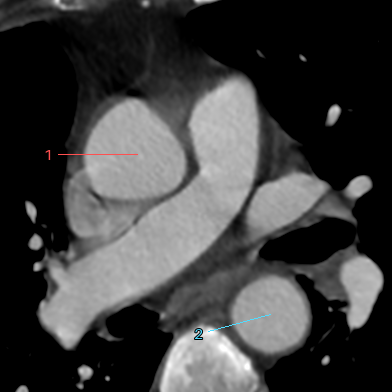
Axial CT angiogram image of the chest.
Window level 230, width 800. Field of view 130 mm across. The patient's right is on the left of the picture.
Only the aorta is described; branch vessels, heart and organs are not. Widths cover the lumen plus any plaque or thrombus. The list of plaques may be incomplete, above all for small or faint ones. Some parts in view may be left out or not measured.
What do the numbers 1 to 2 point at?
1. Patent lumen of the ascending aorta.
2. Patent lumen of the descending aorta.
No aneurysm, dissection or stenosis here.